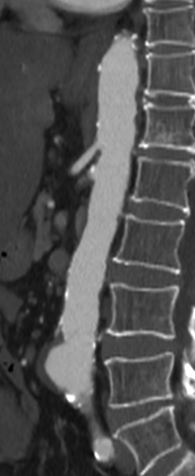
Sagittal CT angiography reformat of the abdominal aorta.
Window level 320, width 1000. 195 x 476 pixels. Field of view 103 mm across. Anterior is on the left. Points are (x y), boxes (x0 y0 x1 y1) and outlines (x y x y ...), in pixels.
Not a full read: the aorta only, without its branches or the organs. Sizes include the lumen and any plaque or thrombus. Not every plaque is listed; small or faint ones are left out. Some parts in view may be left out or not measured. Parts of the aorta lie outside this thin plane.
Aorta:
Aorta from the diaphragm to the abdominal part outline (121 34 137 36 136 134 101 283 71 269 70 263 88 220 94 183 86 173 100 155 91 148 99 113 95 67 112 46 112 38): not aneurysmal, dissected or narrowed, up to about 21 mm wide on this picture. Calcified plaque: (92 169); (98 124).
Abdominal aorta outline (69 267 102 284 98 291 95 327 93 396 88 399 85 408 75 408 62 398 62 394 55 394 42 382 37 372 37 359 42 348 48 343 55 343 62 335 57 322 65 306 65 274): aneurysm, greatest width here about 28 mm. Non-calcified wall material: outline (48 343 52 343 54 346 46 357 45 370 52 381 64 391 63 394 55 394 45 382 42 382 37 372 37 359 42 348); (61 338). Calcified plaque: (66 294); (70 398); (93 345).
Summary:
Aneurysm of the abdominal aorta. Calcified and non-calcified wall material.